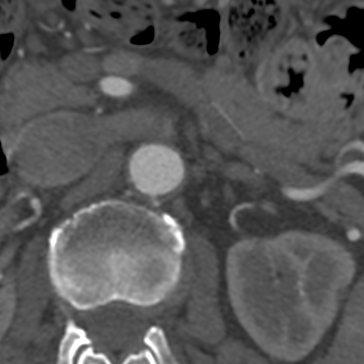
CT angiogram of the aorta, axial slice.
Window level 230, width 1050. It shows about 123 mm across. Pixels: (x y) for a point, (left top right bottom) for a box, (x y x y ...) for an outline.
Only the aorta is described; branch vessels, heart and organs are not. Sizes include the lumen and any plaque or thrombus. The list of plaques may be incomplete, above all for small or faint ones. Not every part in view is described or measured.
FINDINGS
Aorta (130 147 182 193): unremarkable, about 17 mm across.
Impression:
Normal aorta here.